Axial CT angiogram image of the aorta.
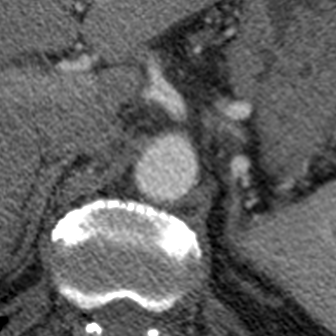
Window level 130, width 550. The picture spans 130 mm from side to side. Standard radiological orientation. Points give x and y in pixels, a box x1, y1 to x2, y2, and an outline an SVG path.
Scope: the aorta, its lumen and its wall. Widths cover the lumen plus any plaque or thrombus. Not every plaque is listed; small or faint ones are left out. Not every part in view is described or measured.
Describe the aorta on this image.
Aorta: x1=137 y1=138 x2=195 y2=199
- finding: not aneurysmal, dissected or narrowed
- size: diameter about 23 mm